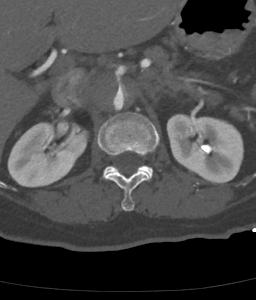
Axial CT angiogram image of the aorta.
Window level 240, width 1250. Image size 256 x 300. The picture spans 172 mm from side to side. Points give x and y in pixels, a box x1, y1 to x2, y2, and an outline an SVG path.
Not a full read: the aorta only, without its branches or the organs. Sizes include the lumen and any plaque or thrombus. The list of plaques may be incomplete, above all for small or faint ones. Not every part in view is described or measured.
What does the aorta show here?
Aorta: x1=91 y1=65 x2=135 y2=109
- finding: dissection
- size: 30 x 28 mm
- true lumen: outline M119 65L125 67L124 72L119 76V80L124 86L127 95L124 98L122 107L120 109H115L113 99L119 86L115 70Z, on the left side, near 500 HU
- false lumen: (x=107, y=92), on the right side; (x=129, y=85), along the left wall